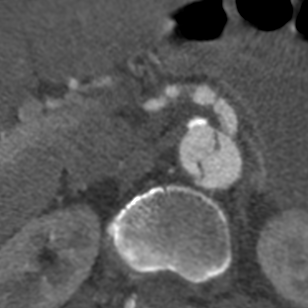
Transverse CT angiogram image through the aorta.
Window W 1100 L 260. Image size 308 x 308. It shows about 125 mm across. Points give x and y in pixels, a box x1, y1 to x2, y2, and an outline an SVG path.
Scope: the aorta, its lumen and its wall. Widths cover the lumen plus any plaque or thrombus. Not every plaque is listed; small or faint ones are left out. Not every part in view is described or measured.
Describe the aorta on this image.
Aorta: x1=178 y1=118 x2=240 y2=189
- finding: dissected, with a true and a false lumen
- size: measuring 31 by 24 mm
- true lumen: (x=197, y=143), on the right anterior side, about 430 HU
- false lumen: outline M223 130L232 133V140L239 150L240 177L226 189H204L200 185L203 179L200 157L218 149V132Z, along the left posterior wall, near 450 HU
- calcified plaque: (x=200, y=121), along the right anterior wall